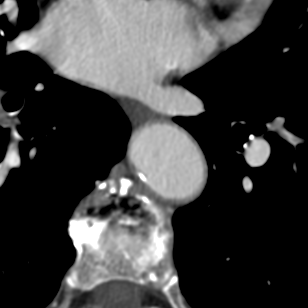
CT angiography of the chest, axial slice.
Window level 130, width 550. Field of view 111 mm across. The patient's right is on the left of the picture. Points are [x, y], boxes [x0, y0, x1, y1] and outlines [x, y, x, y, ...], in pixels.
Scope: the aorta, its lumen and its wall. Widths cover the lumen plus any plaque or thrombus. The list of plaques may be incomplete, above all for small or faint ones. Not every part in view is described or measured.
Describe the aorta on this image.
Descending aorta: [131, 126, 201, 198]
- finding: not aneurysmal, dissected or narrowed
- size: short axis about 23 mm (oblique cut)
- calcified plaque: [142, 177], on the right posterior side